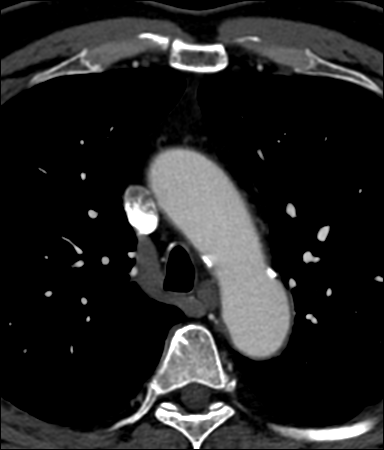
Transverse CT angiography image through the upper chest.
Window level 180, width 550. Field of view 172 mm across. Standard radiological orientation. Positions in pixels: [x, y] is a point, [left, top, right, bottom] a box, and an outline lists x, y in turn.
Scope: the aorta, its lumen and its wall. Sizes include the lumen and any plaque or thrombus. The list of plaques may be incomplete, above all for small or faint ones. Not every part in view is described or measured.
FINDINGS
Aortic arch outline [176, 150, 205, 158, 225, 177, 257, 237, 261, 262, 273, 273, 282, 291, 287, 327, 281, 342, 268, 354, 248, 353, 234, 342, 224, 319, 218, 272, 204, 264, 201, 251, 159, 203, 153, 189, 152, 169, 162, 155]: no aneurysm, dissection or stenosis, cut lengthwise, about 30 mm wide. Patent lumen: near 260 HU. Calcified plaque: [207, 261]; [272, 274].
Summary:
No aneurysm, dissection or stenosis here. Atherosclerosis, with aortic wall calcification.